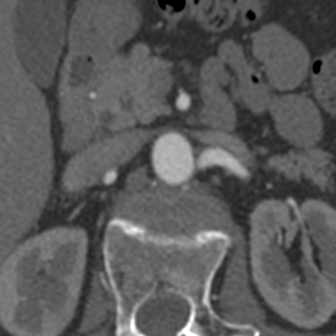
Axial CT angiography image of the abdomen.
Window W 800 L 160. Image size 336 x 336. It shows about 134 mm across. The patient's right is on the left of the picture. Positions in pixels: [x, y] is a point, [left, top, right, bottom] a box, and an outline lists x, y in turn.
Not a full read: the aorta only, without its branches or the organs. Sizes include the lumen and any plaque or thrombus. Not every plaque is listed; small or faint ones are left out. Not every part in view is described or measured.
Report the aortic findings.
Abdominal aorta [154, 135, 192, 181]: single lumen, without aneurysm or stenosis, short axis about 15 mm (oblique cut). Contrast-filled lumen: near 310 HU.